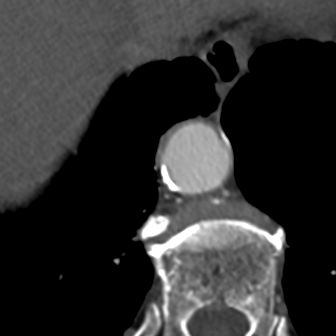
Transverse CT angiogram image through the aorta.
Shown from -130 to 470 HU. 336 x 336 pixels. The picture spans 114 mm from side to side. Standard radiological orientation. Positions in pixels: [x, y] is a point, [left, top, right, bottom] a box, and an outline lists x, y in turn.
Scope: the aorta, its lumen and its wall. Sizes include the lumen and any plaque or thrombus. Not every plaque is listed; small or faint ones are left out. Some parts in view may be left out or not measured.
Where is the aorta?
Outline [186, 119, 206, 121, 222, 129, 230, 139, 226, 175, 216, 187, 198, 195, 170, 189, 158, 175, 154, 163, 156, 143, 162, 133].
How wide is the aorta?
Measuring 27 by 26 mm.
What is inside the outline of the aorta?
Lumen: outline [198, 123, 216, 135, 226, 150, 228, 165, 218, 185, 200, 191, 181, 191, 164, 155, 180, 129]. Non-calcified wall material: outline [178, 121, 184, 121, 185, 126, 171, 137, 163, 161, 155, 164, 158, 139], on the right anterior side. Calcified plaque: [164, 172], along the right posterior wall; [225, 139], along the left anterior wall.
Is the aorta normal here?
Single lumen, without aneurysm or stenosis.